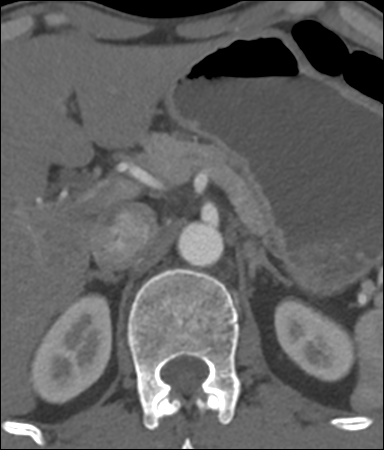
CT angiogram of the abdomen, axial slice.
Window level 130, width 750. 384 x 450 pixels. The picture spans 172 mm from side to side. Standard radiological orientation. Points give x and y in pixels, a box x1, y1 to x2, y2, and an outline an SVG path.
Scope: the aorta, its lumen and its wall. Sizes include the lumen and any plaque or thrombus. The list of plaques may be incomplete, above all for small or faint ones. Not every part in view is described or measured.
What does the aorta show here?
Abdominal aorta outline M204 221H212L215 224V230L221 237V252L210 263L193 264L182 256L179 248L180 236L190 224H201Z: unremarkable, diameter about 20 mm. Contrast-filled lumen: near 280 HU.